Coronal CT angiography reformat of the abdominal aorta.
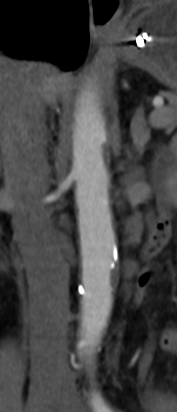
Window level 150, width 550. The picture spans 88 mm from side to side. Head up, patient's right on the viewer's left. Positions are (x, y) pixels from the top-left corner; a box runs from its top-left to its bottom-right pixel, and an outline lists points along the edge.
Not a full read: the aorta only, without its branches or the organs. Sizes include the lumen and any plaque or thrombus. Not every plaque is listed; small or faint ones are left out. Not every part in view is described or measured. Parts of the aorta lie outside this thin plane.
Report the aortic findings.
Abdominal aorta: (68, 94)-(118, 350)
- finding: no aneurysm, dissection or stenosis
- size: cut off-center by this plane
- non-calcified wall material: (106, 154); (111, 210); (113, 277)
- wall calcification: (81, 290); (115, 255)